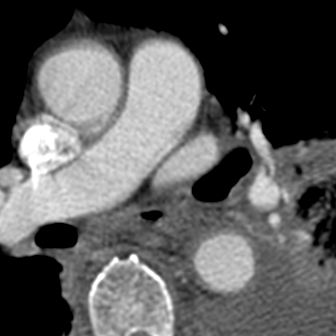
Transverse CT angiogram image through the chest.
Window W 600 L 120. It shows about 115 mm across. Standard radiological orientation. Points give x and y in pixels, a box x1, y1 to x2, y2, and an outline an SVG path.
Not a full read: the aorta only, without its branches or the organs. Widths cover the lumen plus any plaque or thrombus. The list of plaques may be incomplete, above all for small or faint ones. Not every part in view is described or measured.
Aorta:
Ascending aorta outline M79 47L105 49L119 67L121 90L117 104L101 128L63 120L47 104L40 87L42 67L55 55Z: single lumen, without aneurysm or stenosis, 29 x 28 mm. Contrast-filled lumen: about 270 HU.
Descending aorta outline M220 235L242 237L252 253V274L237 289H215L196 269L198 249L208 239Z: not aneurysmal, dissected or narrowed, measuring 20 by 19 mm. Contrast-filled lumen: near 260 HU.
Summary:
No aneurysm, dissection or stenosis here.